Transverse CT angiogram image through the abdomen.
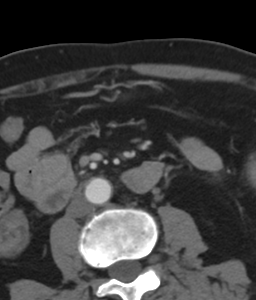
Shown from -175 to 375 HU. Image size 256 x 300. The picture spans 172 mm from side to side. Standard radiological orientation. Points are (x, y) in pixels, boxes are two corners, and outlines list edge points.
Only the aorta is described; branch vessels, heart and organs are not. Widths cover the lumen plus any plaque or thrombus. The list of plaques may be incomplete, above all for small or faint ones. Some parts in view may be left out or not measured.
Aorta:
Abdominal aorta (86, 179)-(109, 202): not aneurysmal, dissected or narrowed, measuring 17 by 16 mm.
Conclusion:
No aneurysm, dissection or stenosis here.